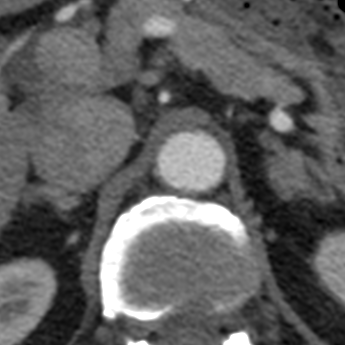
CT angiography of the aorta, axial slice.
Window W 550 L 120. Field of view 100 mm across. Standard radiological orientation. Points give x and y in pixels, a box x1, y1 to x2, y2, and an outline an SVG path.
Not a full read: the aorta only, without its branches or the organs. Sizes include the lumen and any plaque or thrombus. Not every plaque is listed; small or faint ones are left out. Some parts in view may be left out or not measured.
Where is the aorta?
Outline M179 134H204L223 153L220 175L207 188L174 186L159 171L162 148Z.
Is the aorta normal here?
No aneurysm, dissection or stenosis.
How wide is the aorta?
19 x 16 mm.
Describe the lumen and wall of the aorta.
Contrast-filled lumen: near 240 HU.